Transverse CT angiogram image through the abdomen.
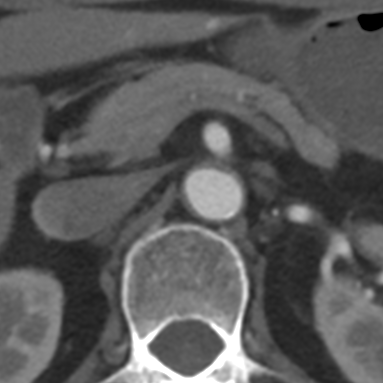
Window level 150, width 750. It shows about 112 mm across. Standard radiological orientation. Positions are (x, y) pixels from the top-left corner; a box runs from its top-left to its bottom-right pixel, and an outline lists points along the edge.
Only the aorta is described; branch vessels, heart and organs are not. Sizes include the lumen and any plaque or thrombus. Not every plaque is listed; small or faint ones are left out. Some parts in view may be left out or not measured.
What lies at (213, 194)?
Lumen of the abdominal aorta.
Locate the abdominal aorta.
Outline (203, 170) (226, 174) (238, 186) (238, 203) (228, 215) (208, 217) (193, 207) (186, 182).
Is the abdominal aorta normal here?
No aneurysm, dissection or stenosis.
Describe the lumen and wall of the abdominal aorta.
Lumen: near 310 HU.
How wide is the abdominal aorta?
Measuring 16 by 14 mm.